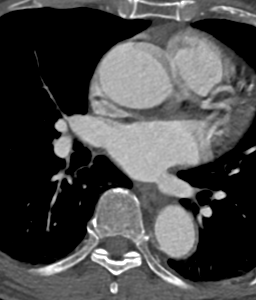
CT angiography of the chest, axial slice.
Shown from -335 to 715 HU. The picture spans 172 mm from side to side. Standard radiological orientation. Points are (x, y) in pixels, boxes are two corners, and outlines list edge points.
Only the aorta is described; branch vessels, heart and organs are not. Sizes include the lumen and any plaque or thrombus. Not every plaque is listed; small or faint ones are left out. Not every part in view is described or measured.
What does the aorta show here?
Proximal ascending aorta (99, 43)-(171, 107): wider than usual, short axis about 40 mm (oblique cut).
Descending aorta (155, 206)-(194, 256): single lumen, without aneurysm or stenosis, short axis about 26 mm (oblique cut).